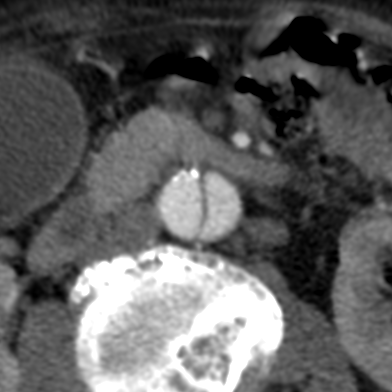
Axial CT angiography image of the abdomen.
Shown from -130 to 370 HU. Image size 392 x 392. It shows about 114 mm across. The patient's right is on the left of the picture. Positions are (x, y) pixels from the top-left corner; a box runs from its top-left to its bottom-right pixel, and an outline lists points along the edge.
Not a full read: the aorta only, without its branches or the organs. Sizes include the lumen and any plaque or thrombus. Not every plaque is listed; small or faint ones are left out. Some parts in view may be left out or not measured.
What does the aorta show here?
Abdominal aorta (161, 169)-(236, 235): dissection, 23 x 19 mm. True lumen: outline (183, 180) (194, 181) (199, 190) (199, 198) (195, 199) (199, 202) (197, 230) (192, 235) (176, 233) (161, 212) (166, 188), on the right side, about 260 HU. False lumen: (228, 207), on the left side, about 240 HU.